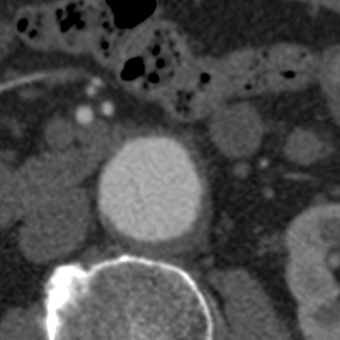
Transverse CT angiography image through the abdomen.
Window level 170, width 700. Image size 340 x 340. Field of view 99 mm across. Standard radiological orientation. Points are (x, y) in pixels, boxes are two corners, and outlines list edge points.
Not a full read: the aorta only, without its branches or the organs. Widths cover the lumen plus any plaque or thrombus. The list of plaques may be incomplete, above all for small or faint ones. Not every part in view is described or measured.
Findings:
Abdominal aorta outline (138, 138) (169, 138) (177, 142) (208, 180) (210, 213) (206, 226) (177, 252) (145, 254) (132, 250) (112, 233) (101, 210) (101, 175) (117, 152): aneurysmal dilatation, about 33 mm across. Lumen: (150, 189). Non-calcified plaque or thrombus: (169, 245), along the left posterior wall.
IMPRESSION
Aneurysm of the abdominal aorta. Non-calcified plaque or thrombus.